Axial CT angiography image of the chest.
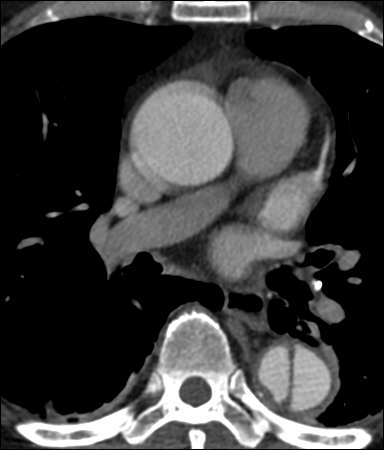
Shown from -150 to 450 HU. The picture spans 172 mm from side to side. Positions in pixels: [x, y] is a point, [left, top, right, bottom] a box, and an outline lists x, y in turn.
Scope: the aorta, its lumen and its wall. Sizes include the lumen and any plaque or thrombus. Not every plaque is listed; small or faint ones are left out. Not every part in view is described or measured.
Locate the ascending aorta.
[134, 83, 231, 183].
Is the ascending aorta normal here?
Dilated; no dissection or stenosis.
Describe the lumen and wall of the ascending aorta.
Patent lumen: about 220 HU.
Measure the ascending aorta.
About 45 mm across.
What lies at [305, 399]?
False lumen of the descending thoracic aorta.
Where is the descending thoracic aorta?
[260, 347, 329, 410].
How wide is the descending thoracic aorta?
33 x 26 mm.
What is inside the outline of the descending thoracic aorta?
True lumen: [274, 379], on the right side, about 250 HU. False lumen: [305, 399], along the left posterior wall, about 260 HU.
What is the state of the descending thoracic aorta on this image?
Dissection, with two lumens.
The ascending aorta is spared here and on the rest of the scan: Stanford type B.